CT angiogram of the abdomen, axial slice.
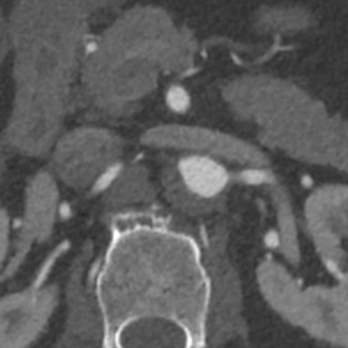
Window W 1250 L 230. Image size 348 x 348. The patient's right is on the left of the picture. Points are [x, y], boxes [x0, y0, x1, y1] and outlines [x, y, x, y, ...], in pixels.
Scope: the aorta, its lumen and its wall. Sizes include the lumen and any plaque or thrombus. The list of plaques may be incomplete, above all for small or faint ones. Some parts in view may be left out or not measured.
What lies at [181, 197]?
False lumen of the abdominal aorta.
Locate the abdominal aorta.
[164, 156, 227, 213].
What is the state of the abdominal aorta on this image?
Dissection, with two lumens.
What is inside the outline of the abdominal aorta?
True lumen: outline [190, 156, 208, 156, 223, 168, 227, 180, 218, 192, 201, 196, 189, 189, 178, 164], on the left anterior side. False lumen: outline [173, 164, 190, 193, 215, 199, 206, 210, 183, 213, 169, 201, 164, 191, 164, 178], on the right posterior side, near 50 HU.